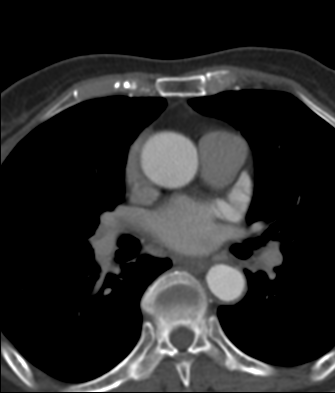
Transverse CT angiogram image through the chest.
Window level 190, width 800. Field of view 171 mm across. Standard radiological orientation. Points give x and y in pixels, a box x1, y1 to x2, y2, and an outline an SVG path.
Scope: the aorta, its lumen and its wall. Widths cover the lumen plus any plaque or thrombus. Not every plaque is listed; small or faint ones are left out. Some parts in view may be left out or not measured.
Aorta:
Ascending aorta x1=140 y1=132 x2=197 y2=188: not aneurysmal, dissected or narrowed, 31 x 28 mm.
Descending aorta x1=206 y1=265 x2=244 y2=300: single lumen, without aneurysm or stenosis, 21 x 18 mm.
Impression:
No aneurysm, dissection or stenosis here.